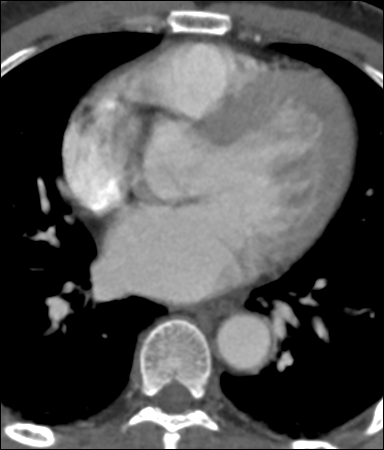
Axial CT angiogram image of the chest.
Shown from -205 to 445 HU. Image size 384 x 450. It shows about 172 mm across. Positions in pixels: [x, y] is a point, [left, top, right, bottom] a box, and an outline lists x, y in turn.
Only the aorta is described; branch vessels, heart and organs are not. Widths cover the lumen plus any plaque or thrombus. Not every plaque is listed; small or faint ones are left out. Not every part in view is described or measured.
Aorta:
Descending thoracic aorta [219, 318, 267, 366]: normal, diameter about 22 mm. Lumen: near 230 HU.
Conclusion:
Normal aorta here.